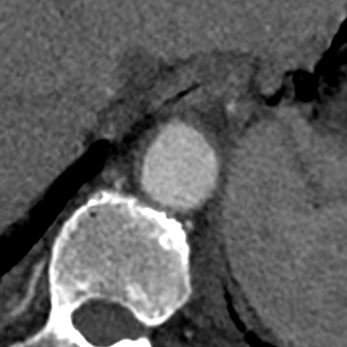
Transverse CT angiography image through the aorta.
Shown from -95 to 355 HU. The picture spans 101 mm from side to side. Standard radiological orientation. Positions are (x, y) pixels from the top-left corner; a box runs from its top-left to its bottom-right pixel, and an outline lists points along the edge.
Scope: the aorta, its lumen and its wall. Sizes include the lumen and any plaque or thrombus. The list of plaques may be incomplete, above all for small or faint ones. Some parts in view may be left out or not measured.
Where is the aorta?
Outline (171, 116) (194, 118) (206, 125) (218, 139) (223, 154) (216, 186) (190, 209) (162, 207) (141, 188) (134, 167) (136, 144) (143, 133).
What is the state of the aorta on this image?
No aneurysm, dissection or stenosis.
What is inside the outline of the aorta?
Patent lumen: (179, 169). Non-calcified plaque or thrombus: outline (162, 118) (169, 122) (149, 144) (142, 165) (136, 169) (136, 144), along the right anterior wall; outline (180, 116) (194, 118) (213, 132) (223, 161) (217, 161) (205, 137) (181, 122), along the left anterior wall.
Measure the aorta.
Diameter about 27 mm.